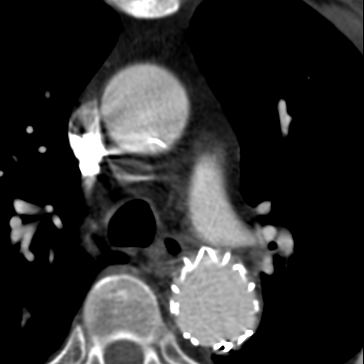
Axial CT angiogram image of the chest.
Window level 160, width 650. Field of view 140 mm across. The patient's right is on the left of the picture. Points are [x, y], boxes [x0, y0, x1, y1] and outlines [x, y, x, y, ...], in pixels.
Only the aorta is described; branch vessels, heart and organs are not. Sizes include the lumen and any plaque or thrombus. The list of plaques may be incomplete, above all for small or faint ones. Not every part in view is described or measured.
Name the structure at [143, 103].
Contrast-filled lumen of the ascending aorta.
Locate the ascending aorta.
[97, 65, 187, 153].
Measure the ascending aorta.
About 34 mm across.
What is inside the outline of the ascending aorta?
Contrast-filled lumen: near 270 HU.
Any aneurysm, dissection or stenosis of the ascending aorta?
Single lumen, without aneurysm or stenosis.
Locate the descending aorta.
[174, 239, 253, 345].
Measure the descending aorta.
About 29 mm wide, cut at a slant.
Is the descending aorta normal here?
No dissection or stenosis seen; the true width is hard to judge on this cut.
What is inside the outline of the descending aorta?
Contrast-filled lumen: about 270 HU. A stent is in place; its struts show as bright spots around the lumen.